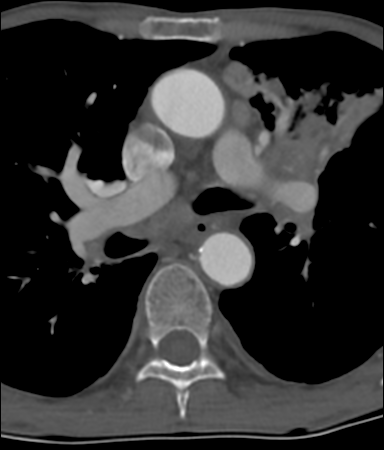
Transverse CT angiogram image through the chest.
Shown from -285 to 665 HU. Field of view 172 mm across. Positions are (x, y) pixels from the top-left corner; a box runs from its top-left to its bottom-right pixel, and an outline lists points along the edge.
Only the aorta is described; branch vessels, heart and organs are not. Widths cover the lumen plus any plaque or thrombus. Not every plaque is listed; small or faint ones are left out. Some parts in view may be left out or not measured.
Aorta:
Ascending aorta (152, 69)-(224, 137): no aneurysm, dissection or stenosis, 34 x 29 mm.
Descending aorta (198, 233)-(251, 284): not aneurysmal, dissected or narrowed, measuring 25 by 21 mm. Contrast-filled lumen: about 380 HU. Calcified plaque: (201, 250), along the right wall.
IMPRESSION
No aneurysm, dissection or stenosis here. Atherosclerosis, with calcified plaque.